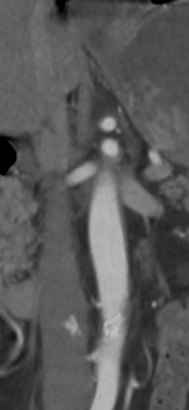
Coronal CT angiography reformat of the abdominal aorta.
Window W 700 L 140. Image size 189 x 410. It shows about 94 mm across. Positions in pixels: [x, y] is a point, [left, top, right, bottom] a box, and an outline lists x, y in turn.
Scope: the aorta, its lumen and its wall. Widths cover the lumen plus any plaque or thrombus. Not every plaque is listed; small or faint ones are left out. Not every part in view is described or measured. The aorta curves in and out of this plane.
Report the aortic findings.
Abdominal aorta outline [102, 181, 111, 181, 114, 187, 126, 259, 124, 297, 128, 299, 127, 322, 122, 326, 116, 359, 116, 393, 97, 393, 97, 356, 103, 344, 100, 331, 104, 309, 100, 305, 89, 224, 92, 201]: no aneurysm, dissection or stenosis, up to about 16 mm wide on this picture. Non-calcified plaque or thrombus: [124, 311], near 100 HU.